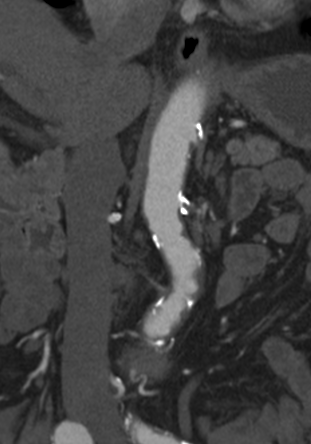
Coronal CT angiography reformat of the abdominal aorta.
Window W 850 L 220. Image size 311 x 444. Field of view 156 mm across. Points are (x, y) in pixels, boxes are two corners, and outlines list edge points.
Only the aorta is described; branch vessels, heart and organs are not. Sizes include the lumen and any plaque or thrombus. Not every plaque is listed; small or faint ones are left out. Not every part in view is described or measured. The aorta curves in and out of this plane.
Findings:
Abdominal aorta outline (186, 82) (197, 84) (203, 94) (199, 115) (203, 136) (185, 171) (184, 192) (190, 204) (180, 215) (180, 223) (190, 243) (204, 255) (202, 291) (162, 347) (139, 347) (145, 315) (172, 282) (165, 258) (152, 241) (149, 223) (141, 215) (149, 142) (174, 92): single lumen, without aneurysm or stenosis, greatest width here about 22 mm. Contrast-filled lumen: (164, 159), near 310 HU. Non-calcified wall material: (144, 338); (173, 330); (198, 274). Calcified plaque: (155, 238); (159, 302); (159, 342); (183, 211); (190, 303).
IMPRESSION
No aneurysm, dissection or stenosis here. Atherosclerosis, with calcified plaque and non-calcified plaque or thrombus.